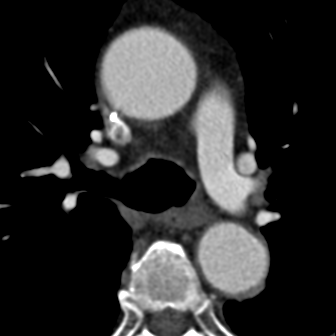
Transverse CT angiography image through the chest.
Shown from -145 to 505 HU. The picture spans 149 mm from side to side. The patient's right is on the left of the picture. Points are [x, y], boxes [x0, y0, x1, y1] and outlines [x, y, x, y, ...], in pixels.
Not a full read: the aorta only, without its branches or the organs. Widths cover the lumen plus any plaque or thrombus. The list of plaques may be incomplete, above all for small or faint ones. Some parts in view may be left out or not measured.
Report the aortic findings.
Ascending aorta: [103, 29, 194, 117]
- finding: mild dilatation
- size: measuring 41 by 39 mm
- patent lumen: near 310 HU
Descending thoracic aorta: [200, 224, 265, 292]
- finding: no aneurysm, dissection or stenosis
- size: about 30 mm across
- patent lumen: about 290 HU